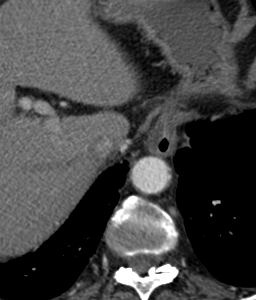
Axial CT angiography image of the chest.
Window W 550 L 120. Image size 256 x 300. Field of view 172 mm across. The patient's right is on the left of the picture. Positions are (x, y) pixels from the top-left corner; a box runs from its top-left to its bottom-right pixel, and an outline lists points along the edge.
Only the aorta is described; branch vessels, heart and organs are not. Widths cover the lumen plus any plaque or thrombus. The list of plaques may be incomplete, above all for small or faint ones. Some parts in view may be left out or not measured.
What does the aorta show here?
Descending thoracic aorta (132, 157)-(169, 193): not aneurysmal, dissected or narrowed, about 25 mm across. Patent lumen: about 250 HU.